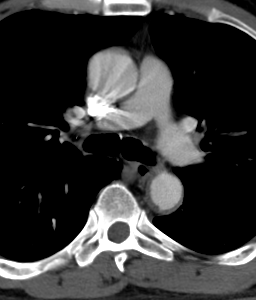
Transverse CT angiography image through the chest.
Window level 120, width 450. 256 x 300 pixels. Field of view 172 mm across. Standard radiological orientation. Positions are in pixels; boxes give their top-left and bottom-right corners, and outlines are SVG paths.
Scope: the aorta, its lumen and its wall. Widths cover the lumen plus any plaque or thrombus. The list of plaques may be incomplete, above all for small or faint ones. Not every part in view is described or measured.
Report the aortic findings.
Ascending aorta: outline M105 49H115L126 54L135 66V82L131 89L122 95L109 96L103 94L94 88L89 79L88 66L91 59L95 54Z
- finding: single lumen, without aneurysm or stenosis
- size: diameter about 33 mm
- patent lumen: about 180 HU
Descending thoracic aorta: outline M158 170H163L175 177L181 186V203L168 212L155 211L147 204L148 181Z
- finding: single lumen, without aneurysm or stenosis
- size: 29 x 24 mm
- patent lumen: (x=166, y=191)
- non-calcified wall material: (x=152, y=205), along the right posterior wall, near 40 HU